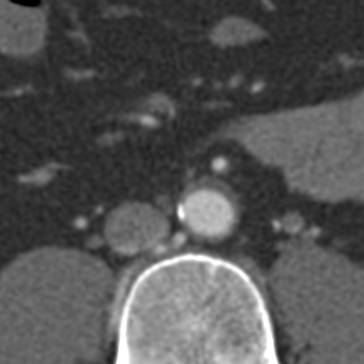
CT angiography of the abdomen, axial slice.
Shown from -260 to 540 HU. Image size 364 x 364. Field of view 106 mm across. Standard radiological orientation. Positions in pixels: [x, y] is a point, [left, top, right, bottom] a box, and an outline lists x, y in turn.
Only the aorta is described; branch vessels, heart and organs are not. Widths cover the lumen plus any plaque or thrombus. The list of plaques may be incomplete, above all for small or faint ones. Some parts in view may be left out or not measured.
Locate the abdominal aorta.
[179, 179, 236, 236].
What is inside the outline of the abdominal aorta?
Patent lumen: [208, 210]. Non-calcified wall material: [213, 185], on the anterior side.
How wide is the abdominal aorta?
About 17 mm across.
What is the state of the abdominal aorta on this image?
Single lumen, without aneurysm or stenosis.